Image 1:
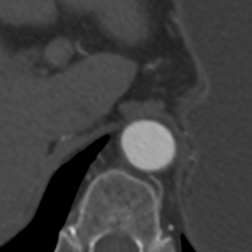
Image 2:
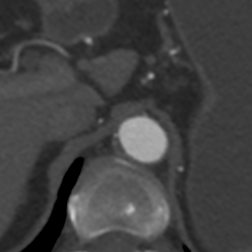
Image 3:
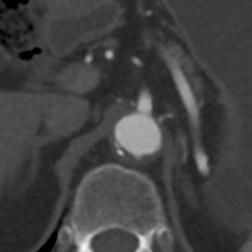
Consecutive axial CT angiography images running from head to feet.
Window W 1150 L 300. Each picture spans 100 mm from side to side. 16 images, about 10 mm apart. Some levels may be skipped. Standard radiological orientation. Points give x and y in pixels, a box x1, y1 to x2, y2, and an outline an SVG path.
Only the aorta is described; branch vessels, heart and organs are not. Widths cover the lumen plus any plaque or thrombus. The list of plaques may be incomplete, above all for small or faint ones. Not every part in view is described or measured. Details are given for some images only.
Image 1. Aorta x1=122 y1=120 x2=175 y2=170: no aneurysm, dissection or stenosis, diameter about 21 mm.
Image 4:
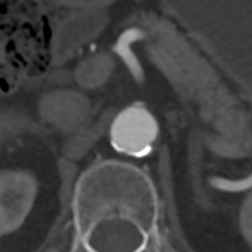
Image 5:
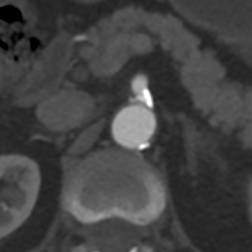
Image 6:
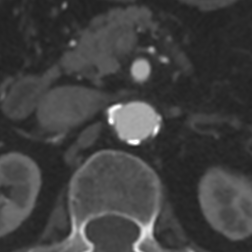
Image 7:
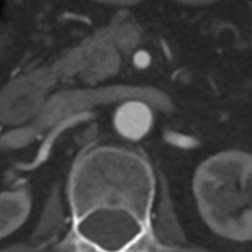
Image 4. Aorta x1=110 y1=105 x2=156 y2=156: single lumen, without aneurysm or stenosis, 21 x 18 mm. Wall calcification: (x=145, y=151), on the posterior side.
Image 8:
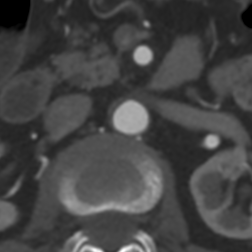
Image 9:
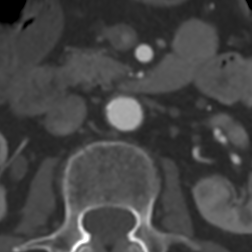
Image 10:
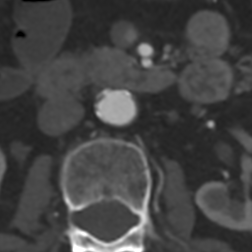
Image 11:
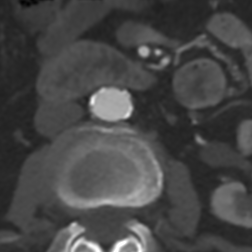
Image 9. Abdominal aorta x1=107 y1=96 x2=141 y2=129: single lumen, without aneurysm or stenosis, about 14 mm across.
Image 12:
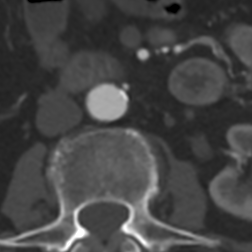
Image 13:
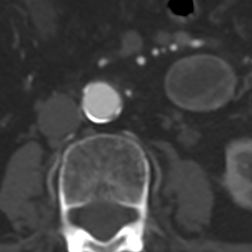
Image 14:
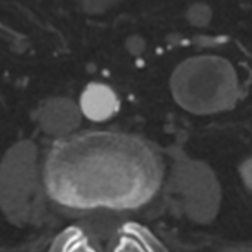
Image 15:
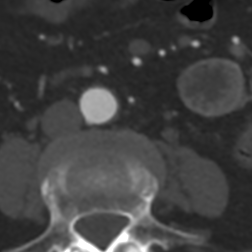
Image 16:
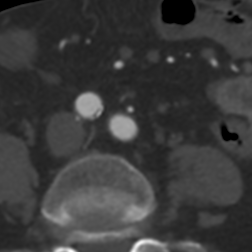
Image 14. Abdominal aorta x1=81 y1=83 x2=119 y2=119: not aneurysmal, dissected or narrowed, about 15 mm across.
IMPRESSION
No aneurysm, dissection or stenosis on these images. Atherosclerosis, with calcified plaque and non-calcified plaque or thrombus.